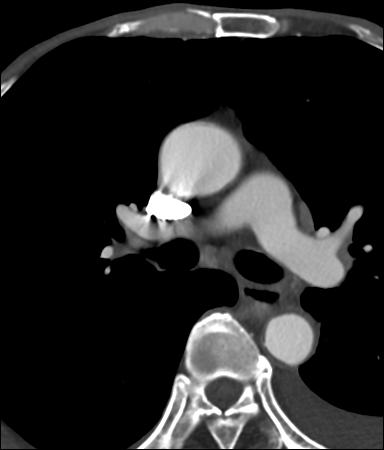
Transverse CT angiogram image through the chest.
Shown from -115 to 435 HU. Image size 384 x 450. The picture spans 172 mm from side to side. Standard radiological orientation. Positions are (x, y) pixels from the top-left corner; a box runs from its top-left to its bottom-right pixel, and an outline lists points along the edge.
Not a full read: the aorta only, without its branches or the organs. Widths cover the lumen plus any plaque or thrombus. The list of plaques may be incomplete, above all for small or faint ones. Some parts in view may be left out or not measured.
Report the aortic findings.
Proximal ascending aorta outline (195, 122) (212, 123) (224, 129) (236, 141) (240, 151) (240, 166) (236, 176) (218, 191) (183, 197) (164, 181) (161, 151) (165, 140) (174, 129): borderline in width, below aneurysm size; no dissection or stenosis, measuring 36 by 33 mm. Patent lumen: about 290 HU.
Descending thoracic aorta outline (285, 312) (305, 315) (314, 324) (317, 332) (314, 351) (305, 360) (294, 365) (275, 362) (263, 346) (266, 325) (272, 318): single lumen, without aneurysm or stenosis, 25 x 24 mm. Patent lumen: near 290 HU.